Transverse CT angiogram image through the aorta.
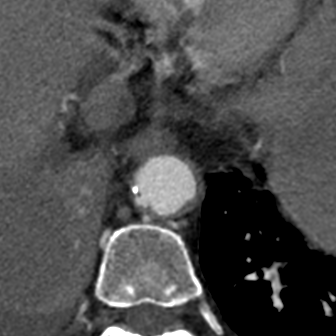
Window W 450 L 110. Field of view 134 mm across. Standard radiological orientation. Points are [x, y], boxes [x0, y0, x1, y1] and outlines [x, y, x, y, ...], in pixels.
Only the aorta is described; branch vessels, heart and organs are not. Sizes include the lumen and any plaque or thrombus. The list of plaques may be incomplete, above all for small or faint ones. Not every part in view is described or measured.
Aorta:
Aorta outline [159, 151, 187, 154, 199, 165, 204, 175, 204, 195, 199, 205, 180, 219, 160, 219, 150, 214, 136, 200, 132, 191, 132, 183, 141, 164]: not aneurysmal, dissected or narrowed, measuring 29 by 28 mm. Patent lumen: outline [159, 156, 174, 157, 184, 163, 195, 183, 194, 195, 168, 214, 158, 214, 150, 204, 144, 206, 136, 200, 141, 191, 136, 180, 137, 173, 150, 159], near 210 HU. Non-calcified wall material: [149, 209], on the right posterior side; outline [159, 151, 187, 154, 199, 165, 204, 175, 204, 195, 199, 205, 180, 219, 160, 219, 158, 216, 173, 213, 192, 198, 196, 183, 184, 162, 174, 156, 158, 155], on the left side. Calcified plaque: [135, 189], along the right wall.
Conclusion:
No aneurysm, dissection or stenosis here. Atherosclerosis, with calcified and non-calcified wall material.